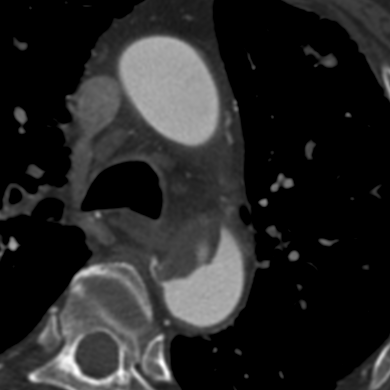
CT angiography of the chest, axial slice.
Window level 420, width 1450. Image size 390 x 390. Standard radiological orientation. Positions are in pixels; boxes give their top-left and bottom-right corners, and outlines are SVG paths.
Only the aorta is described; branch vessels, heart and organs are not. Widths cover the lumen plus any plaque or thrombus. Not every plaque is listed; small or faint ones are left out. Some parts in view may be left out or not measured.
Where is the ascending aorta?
x1=120 y1=37 x2=217 y2=144.
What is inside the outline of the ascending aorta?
Lumen: near 620 HU.
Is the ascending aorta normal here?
Single lumen, without aneurysm or stenosis.
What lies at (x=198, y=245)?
Wall thickening in the descending thoracic aorta.
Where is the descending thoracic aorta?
x1=163 y1=219 x2=243 y2=328.
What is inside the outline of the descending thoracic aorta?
Lumen: outline M222 230L231 235L238 247L243 284L230 312L214 324L198 326L170 312L163 282L185 279L201 265H210L221 243Z, on the left posterior side, taking 65% of the vessel's area. Wall thickening: (x=198, y=245), on the anterior side.
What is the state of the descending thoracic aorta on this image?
Non-enhancing wall thickening beside the lumen.